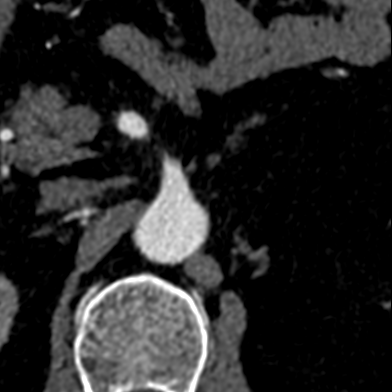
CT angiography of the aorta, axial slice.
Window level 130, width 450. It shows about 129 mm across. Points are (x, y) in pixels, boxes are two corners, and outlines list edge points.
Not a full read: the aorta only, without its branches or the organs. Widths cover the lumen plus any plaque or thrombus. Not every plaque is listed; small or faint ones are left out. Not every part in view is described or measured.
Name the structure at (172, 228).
Patent lumen of the aorta.
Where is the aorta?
(137, 188)-(206, 261).
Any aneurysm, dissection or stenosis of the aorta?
No aneurysm, dissection or stenosis.
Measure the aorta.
25 x 21 mm.
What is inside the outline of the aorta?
Patent lumen: about 260 HU.